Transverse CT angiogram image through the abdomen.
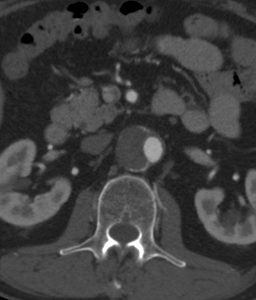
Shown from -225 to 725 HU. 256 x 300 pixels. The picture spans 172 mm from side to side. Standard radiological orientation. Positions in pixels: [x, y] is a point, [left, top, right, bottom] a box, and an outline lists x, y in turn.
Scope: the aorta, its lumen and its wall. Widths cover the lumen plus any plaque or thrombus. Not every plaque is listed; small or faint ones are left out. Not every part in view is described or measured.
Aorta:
Abdominal aorta [116, 126, 161, 171]: dissected, with a true and a false lumen, about 30 mm across. True lumen: outline [150, 137, 154, 137, 160, 142, 161, 153, 155, 161, 150, 161, 144, 151, 144, 144], along the left wall. False lumen: outline [134, 126, 141, 126, 147, 133, 152, 131, 156, 135, 150, 136, 145, 140, 143, 151, 147, 160, 145, 166, 139, 169, 125, 166, 118, 158, 116, 152, 116, 144, 120, 135, 128, 128], along the right wall, about 30 HU.
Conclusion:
Dissection of the abdominal aorta.